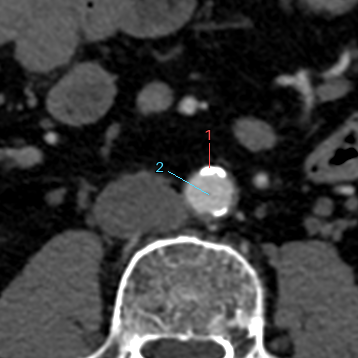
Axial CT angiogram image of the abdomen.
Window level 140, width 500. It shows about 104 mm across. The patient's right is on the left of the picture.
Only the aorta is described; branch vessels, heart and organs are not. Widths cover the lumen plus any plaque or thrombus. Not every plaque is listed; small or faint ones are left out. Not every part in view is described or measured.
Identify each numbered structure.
1. Wall calcification in the abdominal aorta.
2. Patent lumen of the abdominal aorta.
No aneurysm, dissection or stenosis here. Atherosclerosis, with calcified plaque and non-calcified plaque or thrombus.